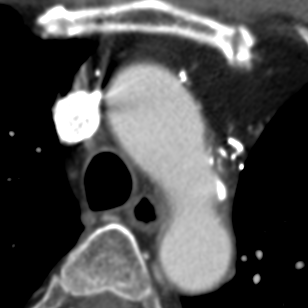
CT angiography of the upper chest, axial slice.
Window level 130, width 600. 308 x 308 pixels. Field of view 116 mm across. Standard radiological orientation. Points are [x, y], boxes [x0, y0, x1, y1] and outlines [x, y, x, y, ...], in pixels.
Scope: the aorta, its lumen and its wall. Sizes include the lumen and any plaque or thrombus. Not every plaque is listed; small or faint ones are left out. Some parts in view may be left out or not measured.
Findings:
Aortic arch outline [132, 67, 155, 67, 178, 77, 219, 148, 225, 167, 226, 191, 232, 206, 232, 237, 225, 269, 210, 286, 187, 289, 167, 275, 162, 262, 162, 244, 174, 220, 176, 204, 162, 182, 130, 153, 110, 120, 112, 106, 109, 90, 114, 81]: no aneurysm, dissection or stenosis, cut lengthwise, about 30 mm wide. Patent lumen: near 280 HU. Non-calcified plaque or thrombus: outline [204, 126, 214, 138, 213, 145, 219, 148, 218, 157, 213, 154, 212, 144, 207, 147, 203, 144]; outline [212, 200, 223, 205, 224, 209, 228, 204, 232, 206, 231, 238, 220, 227, 219, 218, 211, 207]. Wall calcification: [221, 192].
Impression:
No aneurysm, dissection or stenosis here. Atherosclerosis, with calcified plaque and non-calcified plaque or thrombus.